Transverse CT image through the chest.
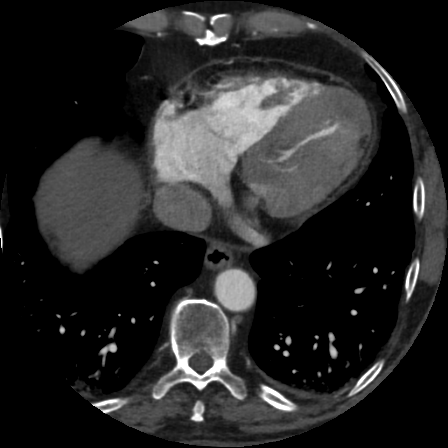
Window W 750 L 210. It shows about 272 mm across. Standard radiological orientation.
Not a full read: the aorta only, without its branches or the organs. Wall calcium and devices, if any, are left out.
The image passes through the descending thoracic aorta.
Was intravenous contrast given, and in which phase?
This is an arterial-phase CT angiogram. The aortic blood measures about 350 HU.
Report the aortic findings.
No aneurysm or dissection.